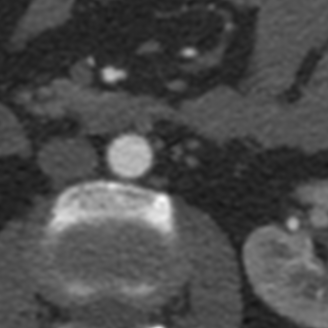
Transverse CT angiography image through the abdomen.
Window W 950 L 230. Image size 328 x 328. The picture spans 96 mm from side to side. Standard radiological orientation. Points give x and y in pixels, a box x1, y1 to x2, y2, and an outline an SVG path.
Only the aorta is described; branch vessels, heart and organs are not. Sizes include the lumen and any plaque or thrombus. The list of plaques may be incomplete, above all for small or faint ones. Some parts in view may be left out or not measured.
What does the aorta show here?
Abdominal aorta x1=108 y1=134 x2=151 y2=176: normal, about 13 mm across. Contrast-filled lumen: about 420 HU.